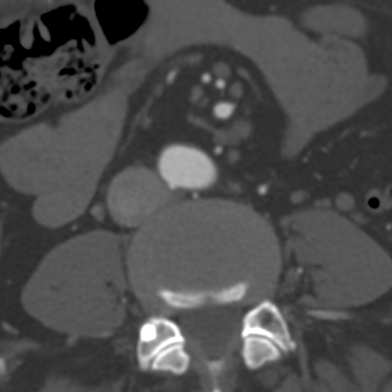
Transverse CT angiogram image through the abdomen.
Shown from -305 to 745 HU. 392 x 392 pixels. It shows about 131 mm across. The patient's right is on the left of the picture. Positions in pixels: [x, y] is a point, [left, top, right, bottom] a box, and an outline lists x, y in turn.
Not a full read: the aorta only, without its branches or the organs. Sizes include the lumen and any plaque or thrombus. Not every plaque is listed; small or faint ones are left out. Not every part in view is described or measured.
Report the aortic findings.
Abdominal aorta [159, 144, 216, 189]: no aneurysm, dissection or stenosis, about 15 mm wide, cut at a slant. Patent lumen: near 410 HU.